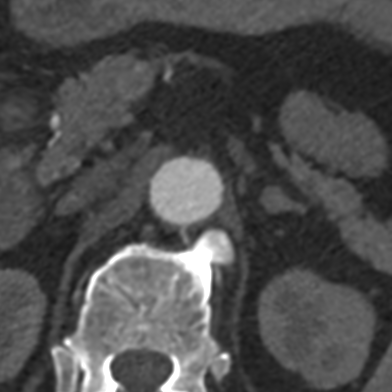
CT angiogram of the aorta, axial slice.
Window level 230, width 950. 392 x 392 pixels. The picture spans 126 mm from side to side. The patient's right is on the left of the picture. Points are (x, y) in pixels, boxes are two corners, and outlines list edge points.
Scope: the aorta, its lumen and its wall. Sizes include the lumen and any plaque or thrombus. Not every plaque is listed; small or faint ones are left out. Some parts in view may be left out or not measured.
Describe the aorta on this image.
Aorta (150, 158)-(220, 223): not aneurysmal, dissected or narrowed, about 22 mm across. Contrast-filled lumen: about 380 HU.